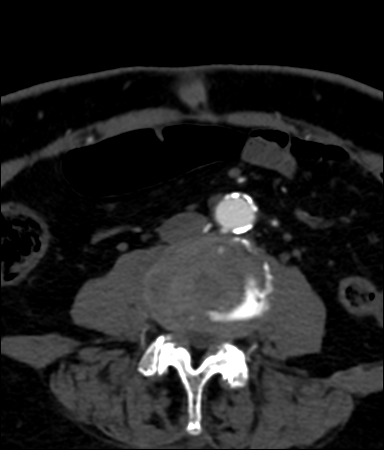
Axial CT angiography image of the abdomen.
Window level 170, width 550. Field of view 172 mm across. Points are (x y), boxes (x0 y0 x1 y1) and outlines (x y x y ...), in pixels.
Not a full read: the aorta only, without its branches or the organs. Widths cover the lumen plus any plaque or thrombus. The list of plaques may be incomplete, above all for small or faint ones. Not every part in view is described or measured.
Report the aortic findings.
Abdominal aorta (216 192 255 233): no aneurysm, dissection or stenosis, measuring 19 by 18 mm. Contrast-filled lumen: about 300 HU. Calcified plaque: (235 194), along the anterior wall; (239 230), along the posterior wall; (251 201), along the left anterior wall.